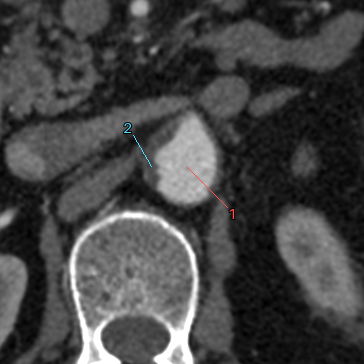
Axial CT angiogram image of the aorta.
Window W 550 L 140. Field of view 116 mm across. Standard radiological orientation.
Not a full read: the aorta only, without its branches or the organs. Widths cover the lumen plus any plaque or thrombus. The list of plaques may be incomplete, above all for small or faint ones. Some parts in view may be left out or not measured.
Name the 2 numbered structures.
1. Contrast-filled lumen of the aorta.
2. Non-calcified wall material in the aorta.
No aneurysm, dissection or stenosis here. Atherosclerosis, with non-calcified plaque or thrombus.